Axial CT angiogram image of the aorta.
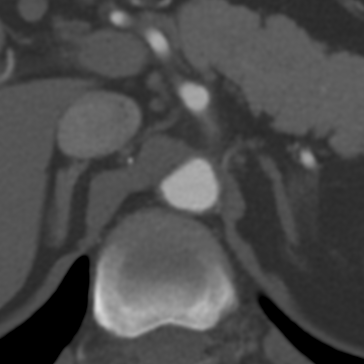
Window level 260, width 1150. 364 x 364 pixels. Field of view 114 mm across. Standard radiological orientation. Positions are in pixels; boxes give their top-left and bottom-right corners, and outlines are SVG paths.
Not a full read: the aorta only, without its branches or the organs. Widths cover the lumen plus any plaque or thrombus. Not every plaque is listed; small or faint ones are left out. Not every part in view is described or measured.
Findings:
Aorta x1=162 y1=158 x2=218 y2=210: no aneurysm, dissection or stenosis, 18 x 16 mm. Patent lumen: about 440 HU.
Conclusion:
No aneurysm, dissection or stenosis here.